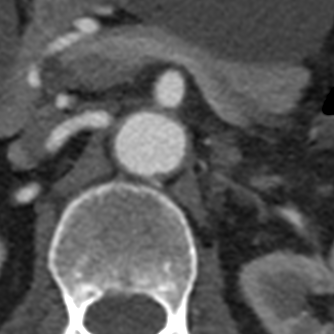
CT angiography of the aorta, axial slice.
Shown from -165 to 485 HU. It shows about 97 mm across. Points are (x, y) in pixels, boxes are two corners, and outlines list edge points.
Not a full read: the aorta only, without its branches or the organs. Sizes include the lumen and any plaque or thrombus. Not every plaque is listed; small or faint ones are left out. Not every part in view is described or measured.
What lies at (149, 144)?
Patent lumen of the aorta.
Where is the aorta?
(116, 114)-(184, 173).
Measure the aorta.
20 x 18 mm.
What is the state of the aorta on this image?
No aneurysm, dissection or stenosis.
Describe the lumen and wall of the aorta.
Patent lumen: about 310 HU.